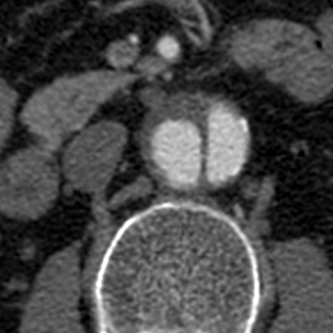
CT angiogram of the abdomen, axial slice.
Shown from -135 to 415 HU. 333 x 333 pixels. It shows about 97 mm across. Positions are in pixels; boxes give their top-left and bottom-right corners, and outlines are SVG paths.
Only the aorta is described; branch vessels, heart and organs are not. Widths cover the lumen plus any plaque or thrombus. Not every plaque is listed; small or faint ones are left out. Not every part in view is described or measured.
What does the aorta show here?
Abdominal aorta: x1=145 y1=97 x2=247 y2=186
- finding: dissected, with a true and a false lumen
- size: measuring 31 by 26 mm
- true lumen: outline M214 104H222L238 118V125L247 136L245 162L237 165L224 181L209 178L207 119Z, on the left side
- false lumen: (x=177, y=148), on the right posterior side, near 260 HU
- non-calcified wall material: outline M180 97L203 99L211 105L206 118V154L200 153L202 139L198 128L191 121L180 119H166L158 125L151 139L153 153L147 154V123L164 104Z, on the right anterior side, about 50 HU